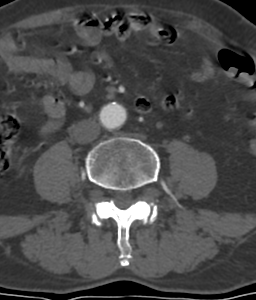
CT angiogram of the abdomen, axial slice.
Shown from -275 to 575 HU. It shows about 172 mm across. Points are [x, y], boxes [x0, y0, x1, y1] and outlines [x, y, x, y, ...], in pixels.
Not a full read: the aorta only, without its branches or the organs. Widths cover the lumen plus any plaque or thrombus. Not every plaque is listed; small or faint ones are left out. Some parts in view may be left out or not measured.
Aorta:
Abdominal aorta [99, 102, 126, 129]: single lumen, without aneurysm or stenosis, about 18 mm across. Patent lumen: near 330 HU. Calcified plaque: [114, 103], on the anterior side.
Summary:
No aneurysm, dissection or stenosis here. Atherosclerosis, with calcified plaque.